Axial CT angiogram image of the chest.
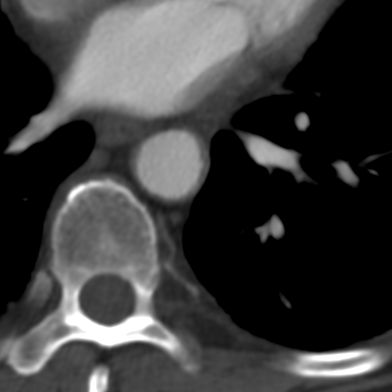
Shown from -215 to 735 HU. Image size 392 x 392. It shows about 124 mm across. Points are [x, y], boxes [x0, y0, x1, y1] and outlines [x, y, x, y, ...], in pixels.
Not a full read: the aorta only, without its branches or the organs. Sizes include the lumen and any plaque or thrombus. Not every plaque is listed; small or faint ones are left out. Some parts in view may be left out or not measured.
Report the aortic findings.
Descending thoracic aorta [131, 126, 208, 204]: no aneurysm, dissection or stenosis, 24 x 24 mm. Contrast-filled lumen: [169, 164], near 370 HU.